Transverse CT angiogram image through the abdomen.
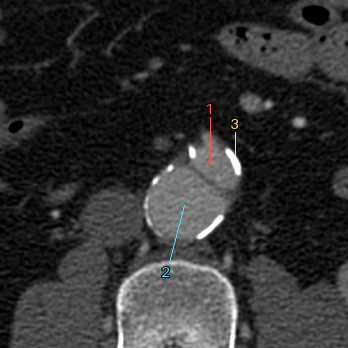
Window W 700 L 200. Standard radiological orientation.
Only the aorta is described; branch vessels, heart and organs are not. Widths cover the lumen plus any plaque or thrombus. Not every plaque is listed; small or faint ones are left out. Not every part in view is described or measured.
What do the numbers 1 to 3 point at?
1. True lumen of the abdominal aorta.
2. False lumen of the abdominal aorta.
3. Calcified plaque in the abdominal aorta.
Dissection of the abdominal aorta. Aortic wall calcification.